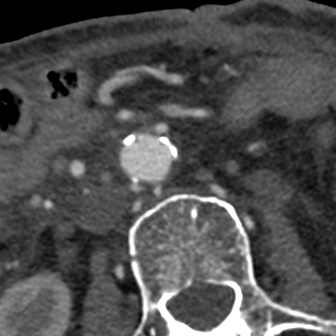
CT angiography of the abdomen, axial slice.
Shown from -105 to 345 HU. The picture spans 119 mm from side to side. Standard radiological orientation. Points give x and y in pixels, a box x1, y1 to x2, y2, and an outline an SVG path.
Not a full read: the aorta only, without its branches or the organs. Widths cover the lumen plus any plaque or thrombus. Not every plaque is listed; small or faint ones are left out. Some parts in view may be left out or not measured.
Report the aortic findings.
Abdominal aorta: outline M129 134H165L177 148V159L155 179L132 180L121 163L123 140Z
- finding: single lumen, without aneurysm or stenosis
- size: measuring 20 by 17 mm
- patent lumen: (x=142, y=160), near 210 HU
- wall calcification: (x=129, y=139), along the right anterior wall; (x=135, y=179), along the right posterior wall; (x=164, y=140), on the left side